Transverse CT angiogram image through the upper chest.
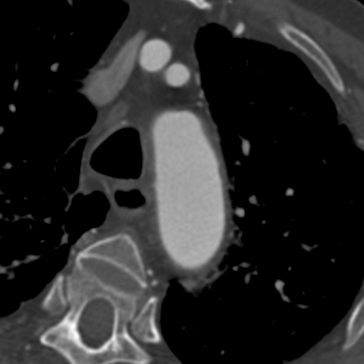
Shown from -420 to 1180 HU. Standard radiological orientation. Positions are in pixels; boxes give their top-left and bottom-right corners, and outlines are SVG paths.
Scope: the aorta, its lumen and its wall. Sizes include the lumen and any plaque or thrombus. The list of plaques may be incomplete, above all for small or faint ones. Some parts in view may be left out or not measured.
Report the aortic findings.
Aortic arch outline M183 111L192 113L199 120L218 164L222 190V237L214 253L198 267H183L170 256L159 230L157 213L153 128L157 118L164 113Z: wall partly thickened by non-enhancing material.